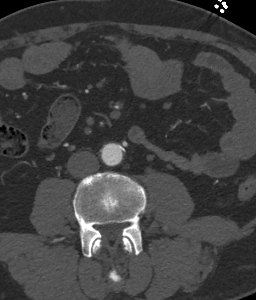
Transverse CT angiogram image through the abdomen.
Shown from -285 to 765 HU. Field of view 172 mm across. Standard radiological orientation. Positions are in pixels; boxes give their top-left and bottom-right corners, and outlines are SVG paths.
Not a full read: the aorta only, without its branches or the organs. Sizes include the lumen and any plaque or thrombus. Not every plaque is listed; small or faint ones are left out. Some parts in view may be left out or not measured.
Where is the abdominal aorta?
x1=102 y1=143 x2=124 y2=165.
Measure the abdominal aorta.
About 16 mm across.
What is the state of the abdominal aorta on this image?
Not aneurysmal, dissected or narrowed.
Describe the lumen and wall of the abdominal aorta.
Lumen: near 420 HU. Calcified plaque: (x=120, y=147), on the left anterior side.